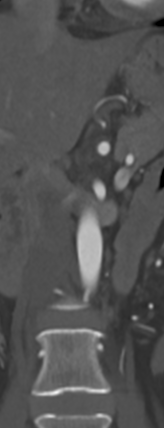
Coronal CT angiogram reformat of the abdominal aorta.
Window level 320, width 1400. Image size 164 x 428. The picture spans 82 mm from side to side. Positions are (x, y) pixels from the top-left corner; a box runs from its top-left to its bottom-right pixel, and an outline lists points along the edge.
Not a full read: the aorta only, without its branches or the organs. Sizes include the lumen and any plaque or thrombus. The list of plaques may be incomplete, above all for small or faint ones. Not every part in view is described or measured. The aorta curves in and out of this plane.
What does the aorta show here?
Abdominal aorta (76, 213)-(101, 286): normal, up to about 12 mm wide on this picture.